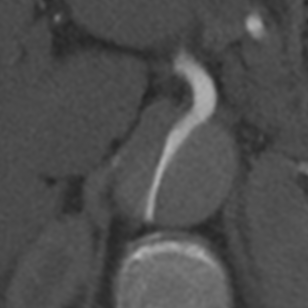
Transverse CT angiography image through the aorta.
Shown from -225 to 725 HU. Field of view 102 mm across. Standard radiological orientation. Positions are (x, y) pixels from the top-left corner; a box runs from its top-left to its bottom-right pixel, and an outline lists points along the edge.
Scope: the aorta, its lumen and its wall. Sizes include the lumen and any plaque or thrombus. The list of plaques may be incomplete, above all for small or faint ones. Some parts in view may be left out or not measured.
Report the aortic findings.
[{"segment": "aorta", "location": "outline (166, 111) (207, 113) (222, 132) (228, 148) (226, 188) (220, 200) (203, 217) (193, 221) (146, 219) (123, 196) (119, 186) (121, 166) (137, 138)", "finding": "dissected segment", "size": "short axis about 34 mm (oblique cut)", "true lumen": "(183, 131), on the anterior side", "non-calcified plaque or thrombus": "outline (166, 111) (181, 111) (183, 115) (167, 131) (153, 174) (144, 180) (147, 188) (134, 207) (121, 192) (119, 172) (137, 144) (137, 138), along the right wall; outline (208, 123) (222, 132) (228, 148) (228, 182) (220, 200) (203, 217) (193, 221) (155, 219) (158, 192) (166, 186) (164, 174) (170, 172) (172, 163) (200, 127), along the left posterior wall"}]